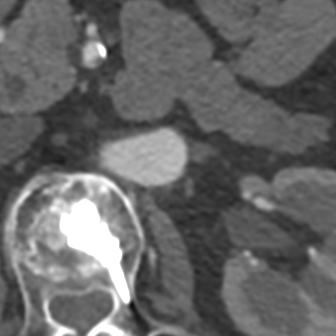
CT angiogram of the abdomen, axial slice.
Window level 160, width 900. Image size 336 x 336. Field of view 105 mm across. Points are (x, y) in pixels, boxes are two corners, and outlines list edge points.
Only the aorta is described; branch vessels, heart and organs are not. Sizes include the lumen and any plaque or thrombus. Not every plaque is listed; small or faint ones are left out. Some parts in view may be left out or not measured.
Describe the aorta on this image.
Abdominal aorta: outline (160, 130) (173, 132) (185, 146) (185, 160) (173, 179) (165, 183) (141, 183) (115, 172) (106, 163) (106, 150) (111, 145)
- finding: single lumen, without aneurysm or stenosis
- size: about 16 mm wide, cut at a slant